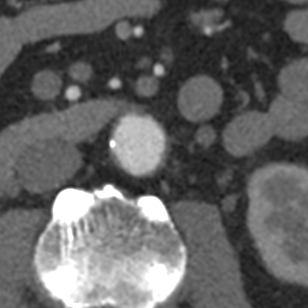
Axial CT angiogram image of the abdomen.
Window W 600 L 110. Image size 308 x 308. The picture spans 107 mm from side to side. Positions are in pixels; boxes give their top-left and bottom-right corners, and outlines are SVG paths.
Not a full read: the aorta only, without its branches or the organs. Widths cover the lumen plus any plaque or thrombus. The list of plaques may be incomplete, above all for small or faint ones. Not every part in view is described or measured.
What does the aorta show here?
Abdominal aorta x1=112 y1=116 x2=163 y2=171: no aneurysm, dissection or stenosis, diameter about 18 mm. Contrast-filled lumen: about 260 HU. Wall calcification: (x=112, y=143), along the right wall.